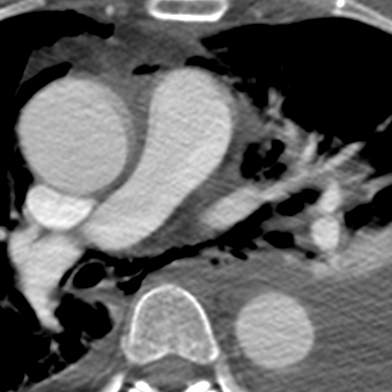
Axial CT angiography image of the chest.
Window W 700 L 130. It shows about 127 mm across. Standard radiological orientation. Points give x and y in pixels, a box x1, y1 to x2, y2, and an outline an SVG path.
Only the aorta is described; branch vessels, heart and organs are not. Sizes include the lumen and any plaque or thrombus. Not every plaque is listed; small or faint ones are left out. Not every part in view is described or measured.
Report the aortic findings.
[{"segment": "ascending aorta", "location": "x1=21 y1=79 x2=129 y2=192", "finding": "slightly wide (borderline), with no dissection or stenosis", "size": "measuring 38 by 35 mm"},
{"segment": "descending thoracic aorta", "location": "x1=236 y1=294 x2=313 y2=367", "finding": "single lumen, without aneurysm or stenosis", "size": "about 25 mm across"}]